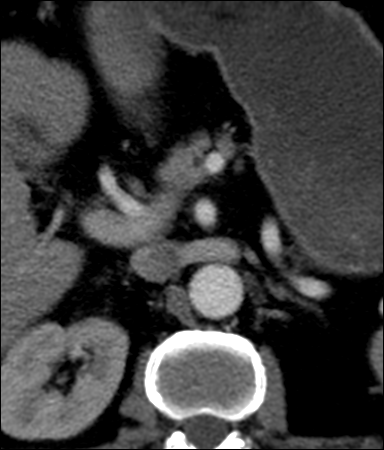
CT angiogram of the abdomen, axial slice.
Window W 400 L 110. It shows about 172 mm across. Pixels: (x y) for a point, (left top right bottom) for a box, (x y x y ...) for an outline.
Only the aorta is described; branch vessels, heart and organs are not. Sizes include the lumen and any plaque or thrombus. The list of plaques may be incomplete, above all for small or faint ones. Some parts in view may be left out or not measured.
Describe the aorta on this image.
Abdominal aorta: outline (207 266 228 267 239 278 240 301 232 312 212 317 205 315 192 302 191 282 195 275)
- finding: single lumen, without aneurysm or stenosis
- size: 23 x 22 mm